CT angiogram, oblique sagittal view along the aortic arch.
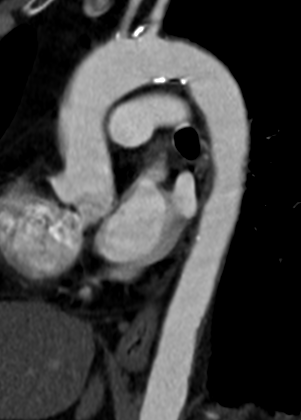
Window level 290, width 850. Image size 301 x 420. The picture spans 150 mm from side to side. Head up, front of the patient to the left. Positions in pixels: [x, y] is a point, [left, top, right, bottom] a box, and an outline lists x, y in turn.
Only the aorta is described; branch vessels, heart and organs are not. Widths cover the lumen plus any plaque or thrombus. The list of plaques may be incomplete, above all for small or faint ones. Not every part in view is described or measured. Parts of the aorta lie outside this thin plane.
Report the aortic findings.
Aorta from the ascending part to the diaphragm outline [142, 26, 207, 49, 237, 85, 247, 125, 235, 228, 205, 310, 181, 419, 140, 419, 140, 408, 165, 307, 195, 240, 210, 175, 211, 135, 191, 92, 178, 81, 142, 83, 113, 101, 102, 121, 113, 195, 61, 192, 66, 157, 58, 120, 72, 69, 80, 66, 83, 52, 114, 32]: no aneurysm, dissection or stenosis, up to about 28 mm wide on this picture. Non-calcified wall material: [175, 39]; [199, 332]; [209, 185]. Calcified plaque: [117, 36]; [136, 33]; [161, 80]; [183, 81].